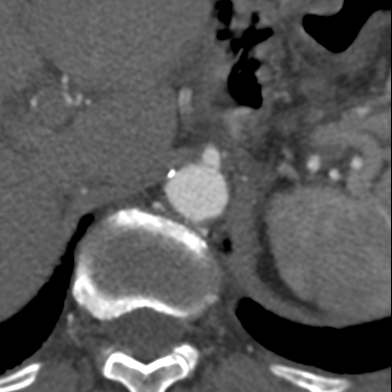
Axial CT angiogram image of the aorta.
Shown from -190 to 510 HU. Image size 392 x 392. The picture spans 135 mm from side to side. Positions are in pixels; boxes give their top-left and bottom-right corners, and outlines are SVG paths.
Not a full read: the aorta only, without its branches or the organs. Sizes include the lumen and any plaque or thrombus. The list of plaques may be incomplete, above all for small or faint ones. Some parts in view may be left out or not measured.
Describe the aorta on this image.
[{"segment": "aorta", "location": "outline M203 162H215L219 166L227 200L215 216L192 220L169 201L167 177L181 168Z", "finding": "no aneurysm, dissection or stenosis", "size": "about 20 mm across", "wall calcification": "(x=171, y=173), along the right anterior wall"}]